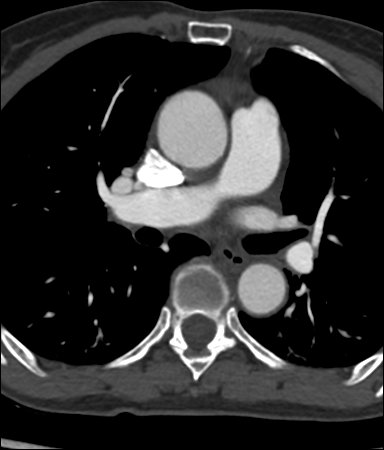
Axial CT angiogram image of the chest.
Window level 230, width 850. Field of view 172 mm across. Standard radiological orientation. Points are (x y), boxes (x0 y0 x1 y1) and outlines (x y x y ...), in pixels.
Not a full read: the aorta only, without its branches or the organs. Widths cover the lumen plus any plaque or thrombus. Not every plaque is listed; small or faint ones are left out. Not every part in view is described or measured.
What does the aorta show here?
Ascending aorta: (158 92 227 167)
- finding: not aneurysmal, dissected or narrowed
- size: about 33 mm across
Descending aorta: (239 264 284 312)
- finding: single lumen, without aneurysm or stenosis
- size: diameter about 21 mm